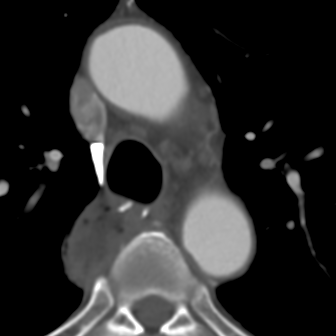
Axial CT angiogram image of the chest.
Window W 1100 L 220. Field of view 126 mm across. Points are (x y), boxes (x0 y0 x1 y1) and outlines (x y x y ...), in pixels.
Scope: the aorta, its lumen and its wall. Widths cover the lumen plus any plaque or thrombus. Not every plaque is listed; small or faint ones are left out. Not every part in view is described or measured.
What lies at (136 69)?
Contrast-filled lumen of the ascending aorta.
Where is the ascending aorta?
(89 25 185 119).
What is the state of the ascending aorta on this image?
No aneurysm, dissection or stenosis.
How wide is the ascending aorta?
Short axis about 31 mm (oblique cut).
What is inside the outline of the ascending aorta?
Contrast-filled lumen: near 440 HU.
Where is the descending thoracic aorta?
(182 193 251 274).
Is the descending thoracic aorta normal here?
Not aneurysmal, dissected or narrowed.
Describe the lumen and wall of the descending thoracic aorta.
Contrast-filled lumen: near 430 HU.
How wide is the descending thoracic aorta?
About 25 mm wide, cut at a slant.